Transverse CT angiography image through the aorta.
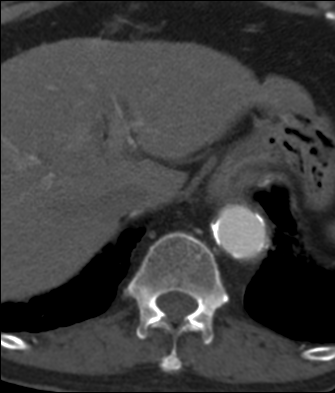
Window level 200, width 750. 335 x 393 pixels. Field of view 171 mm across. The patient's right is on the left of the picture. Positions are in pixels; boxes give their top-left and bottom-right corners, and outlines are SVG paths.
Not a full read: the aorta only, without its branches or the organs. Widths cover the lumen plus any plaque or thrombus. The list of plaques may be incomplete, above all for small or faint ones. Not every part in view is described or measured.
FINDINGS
Aorta x1=211 y1=204 x2=269 y2=258: single lumen, without aneurysm or stenosis, short axis about 27 mm (oblique cut). Patent lumen: outline M237 206L248 210L264 226L266 243H259L257 250L248 256L229 252L220 243V216L227 208Z, about 300 HU. Non-calcified plaque or thrombus: (x=267, y=231), on the left side, near 70 HU. Wall calcification: (x=215, y=228), on the right side; (x=260, y=219), on the left anterior side.
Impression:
No aneurysm, dissection or stenosis here. Calcified plaque and non-calcified plaque or thrombus.